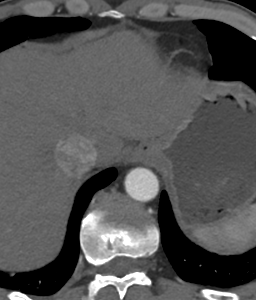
Axial CT angiogram image of the aorta.
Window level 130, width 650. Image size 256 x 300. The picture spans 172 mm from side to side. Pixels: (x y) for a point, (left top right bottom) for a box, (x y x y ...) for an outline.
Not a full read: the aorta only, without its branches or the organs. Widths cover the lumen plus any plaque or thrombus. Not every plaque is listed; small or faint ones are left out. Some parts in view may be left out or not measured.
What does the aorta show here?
Aorta: (125 168 157 200)
- finding: normal
- size: about 22 mm across
- contrast-filled lumen: about 280 HU